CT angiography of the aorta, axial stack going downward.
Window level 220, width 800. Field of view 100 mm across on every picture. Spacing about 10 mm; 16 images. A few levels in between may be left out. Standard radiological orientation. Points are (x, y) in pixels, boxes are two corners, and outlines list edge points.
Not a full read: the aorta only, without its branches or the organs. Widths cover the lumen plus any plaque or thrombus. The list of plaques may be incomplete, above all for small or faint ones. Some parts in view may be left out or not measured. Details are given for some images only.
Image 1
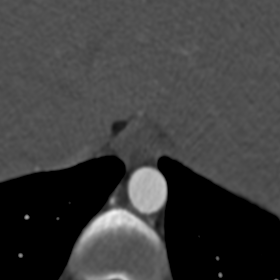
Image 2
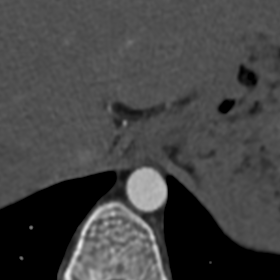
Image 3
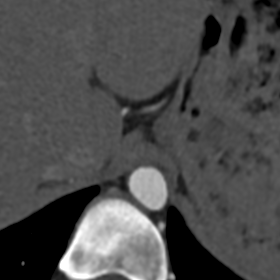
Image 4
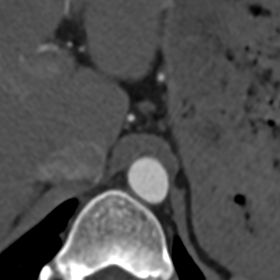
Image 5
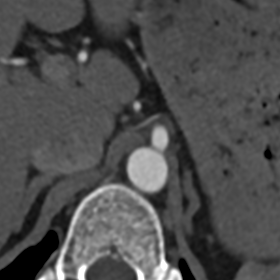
Image 2. Aorta outline (137, 170) (151, 170) (161, 178) (164, 197) (155, 208) (139, 208) (128, 193) (128, 181): no aneurysm, dissection or stenosis, measuring 15 by 13 mm.
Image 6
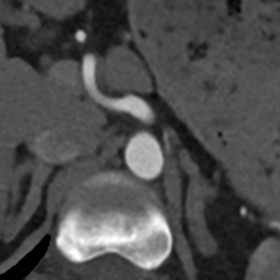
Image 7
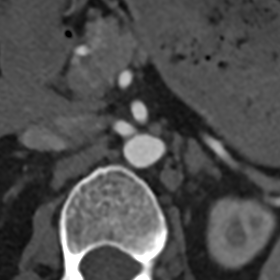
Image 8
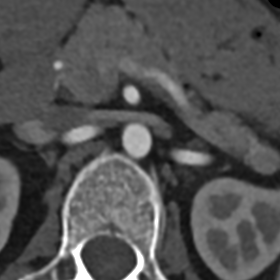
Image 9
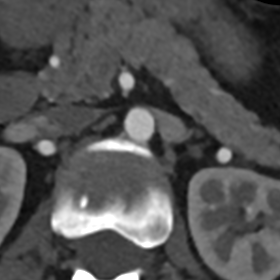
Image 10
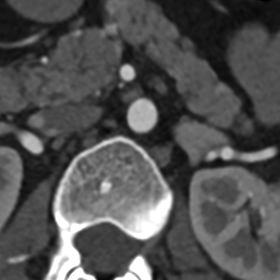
Image 6. Aorta outline (140, 134) (147, 134) (161, 152) (161, 166) (152, 177) (138, 175) (126, 158) (130, 142): no aneurysm, dissection or stenosis, about 12 mm wide, cut at a slant.
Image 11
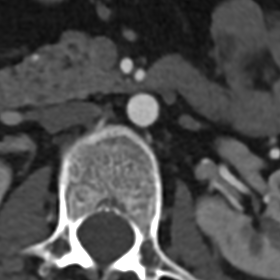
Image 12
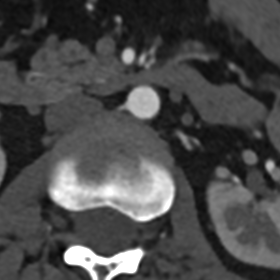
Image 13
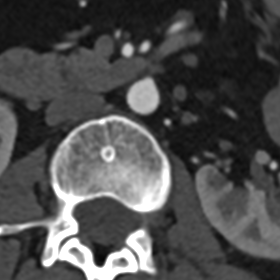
Image 13. Abdominal aorta outline (139, 82) (149, 82) (155, 88) (157, 103) (149, 111) (138, 111) (130, 103) (130, 91): no aneurysm, dissection or stenosis, measuring 11 by 10 mm.
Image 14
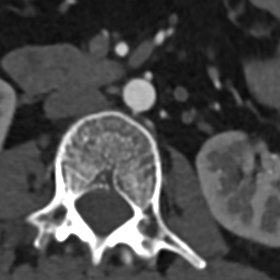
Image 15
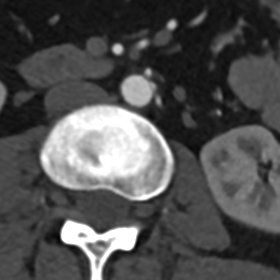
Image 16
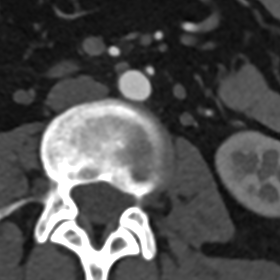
Image 14. Abdominal aorta outline (134, 80) (147, 82) (153, 90) (153, 99) (145, 109) (134, 109) (124, 97) (124, 90): single lumen, without aneurysm or stenosis, 11 x 10 mm.
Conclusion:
No aneurysm, dissection or stenosis on these images.